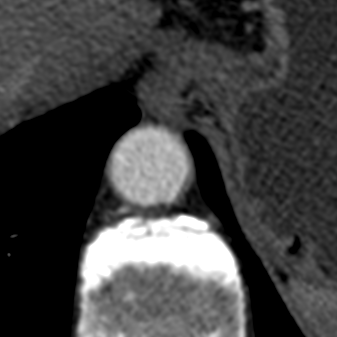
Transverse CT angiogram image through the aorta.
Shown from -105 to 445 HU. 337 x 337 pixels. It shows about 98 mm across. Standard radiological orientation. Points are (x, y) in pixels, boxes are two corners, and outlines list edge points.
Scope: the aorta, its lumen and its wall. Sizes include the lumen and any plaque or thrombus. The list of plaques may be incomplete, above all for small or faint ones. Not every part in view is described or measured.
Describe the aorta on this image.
Aorta (112, 129)-(192, 211): no aneurysm, dissection or stenosis, measuring 25 by 23 mm. Non-calcified wall material: (160, 206), on the posterior side.